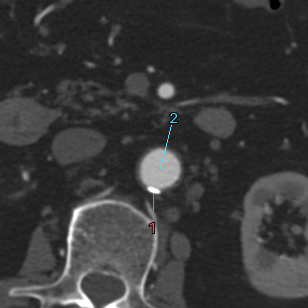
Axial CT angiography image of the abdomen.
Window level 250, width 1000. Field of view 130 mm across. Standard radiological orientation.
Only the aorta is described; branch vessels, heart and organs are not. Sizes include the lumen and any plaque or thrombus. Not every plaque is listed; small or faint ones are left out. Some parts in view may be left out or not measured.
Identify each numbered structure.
1. Wall calcification in the abdominal aorta.
2. Lumen of the abdominal aorta.
No aneurysm, dissection or stenosis here. Atherosclerosis, with aortic wall calcification.